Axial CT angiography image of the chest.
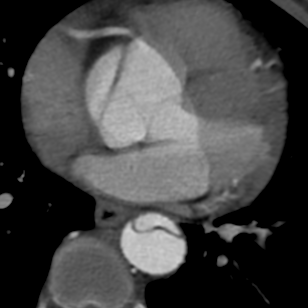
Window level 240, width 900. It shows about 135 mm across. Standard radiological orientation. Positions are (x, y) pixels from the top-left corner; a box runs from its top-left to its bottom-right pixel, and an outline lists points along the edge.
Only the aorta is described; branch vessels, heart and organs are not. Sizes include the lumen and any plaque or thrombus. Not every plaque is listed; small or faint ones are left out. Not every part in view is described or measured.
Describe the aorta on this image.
Descending aorta (121, 213)-(185, 273): dissection, measuring 29 by 25 mm. True lumen: outline (148, 213) (165, 216) (174, 224) (177, 232) (158, 224) (151, 228) (151, 232) (138, 232) (135, 219), on the anterior side, near 440 HU. False lumen: outline (126, 226) (137, 233) (157, 233) (160, 230) (182, 239) (185, 242) (182, 261) (174, 269) (163, 273) (141, 270) (127, 259) (121, 247) (121, 235), about 470 HU.